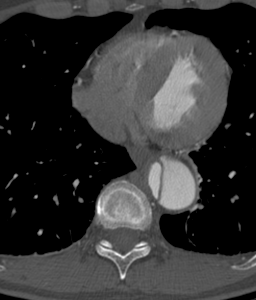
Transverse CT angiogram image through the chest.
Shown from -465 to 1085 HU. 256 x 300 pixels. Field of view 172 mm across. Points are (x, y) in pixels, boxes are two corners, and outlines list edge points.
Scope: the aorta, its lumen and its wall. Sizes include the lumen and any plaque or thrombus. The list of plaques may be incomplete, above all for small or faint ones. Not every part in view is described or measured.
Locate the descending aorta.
(148, 156)-(198, 209).
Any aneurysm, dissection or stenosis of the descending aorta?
Dissection.
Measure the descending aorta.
Short axis about 31 mm (oblique cut).
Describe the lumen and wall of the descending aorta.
True lumen: outline (156, 161) (161, 166) (161, 176) (159, 180) (158, 195) (154, 196) (148, 185) (148, 173) (150, 166), along the right wall, near 620 HU. False lumen: (178, 187), near 580 HU.